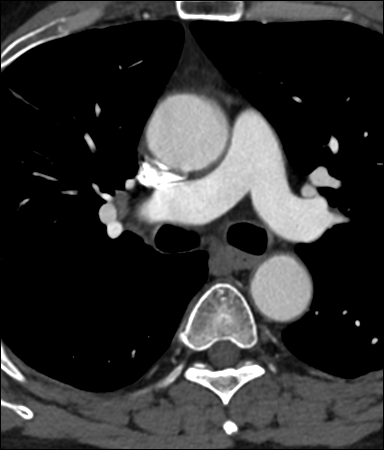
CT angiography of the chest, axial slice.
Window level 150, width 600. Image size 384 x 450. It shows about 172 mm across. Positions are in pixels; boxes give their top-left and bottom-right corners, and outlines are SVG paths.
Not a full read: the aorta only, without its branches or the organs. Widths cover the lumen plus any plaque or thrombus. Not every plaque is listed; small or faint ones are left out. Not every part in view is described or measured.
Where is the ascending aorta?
Outline M174 96L197 98L206 104L224 125V146L216 161L203 170H170L159 167L150 158V123L156 111Z.
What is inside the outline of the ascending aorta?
Patent lumen: about 280 HU.
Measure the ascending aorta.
About 34 mm across.
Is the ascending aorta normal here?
No aneurysm, dissection or stenosis.
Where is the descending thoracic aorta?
Outline M274 257L290 258L300 268L308 285V297L303 307L287 318H276L266 314L257 304L252 291L257 271Z.
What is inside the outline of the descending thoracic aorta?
Patent lumen: about 270 HU.
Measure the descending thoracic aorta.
About 26 mm across.
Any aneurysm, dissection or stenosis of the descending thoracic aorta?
Single lumen, without aneurysm or stenosis.